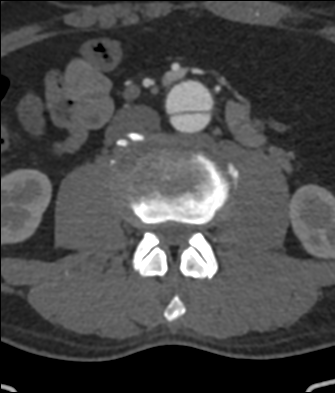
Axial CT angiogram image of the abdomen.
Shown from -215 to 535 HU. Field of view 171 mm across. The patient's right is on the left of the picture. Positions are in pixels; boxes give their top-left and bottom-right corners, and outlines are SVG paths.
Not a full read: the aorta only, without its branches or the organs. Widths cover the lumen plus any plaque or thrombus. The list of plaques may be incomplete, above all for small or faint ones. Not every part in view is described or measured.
Findings:
Abdominal aorta x1=166 y1=81 x2=211 y2=131: dissected, with a true and a false lumen, measuring 26 by 23 mm. True lumen: outline M198 113L207 115V122L198 130L182 131L173 125L172 117L175 115Z, on the posterior side. False lumen: outline M188 81L201 84L207 90L211 100L210 108L168 112L166 100L169 93L176 85Z, along the anterior wall, about 290 HU.
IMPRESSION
Dissection of the abdominal aorta.